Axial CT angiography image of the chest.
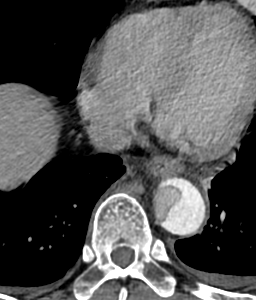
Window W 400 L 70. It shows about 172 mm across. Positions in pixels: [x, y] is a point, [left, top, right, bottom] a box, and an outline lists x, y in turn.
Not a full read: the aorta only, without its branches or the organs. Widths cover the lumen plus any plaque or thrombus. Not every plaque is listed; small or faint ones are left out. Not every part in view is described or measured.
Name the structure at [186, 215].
False lumen of the descending aorta.
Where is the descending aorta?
[156, 178, 204, 234].
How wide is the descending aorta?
Short axis about 32 mm (oblique cut).
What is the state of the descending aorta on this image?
Dissection.
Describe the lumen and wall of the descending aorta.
True lumen: [170, 196], on the right anterior side. False lumen: [186, 215], about 220 HU.